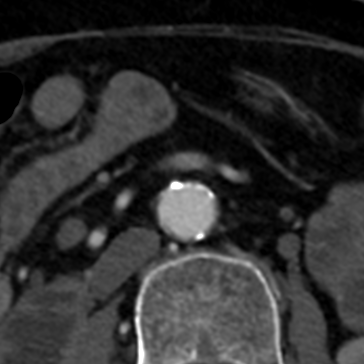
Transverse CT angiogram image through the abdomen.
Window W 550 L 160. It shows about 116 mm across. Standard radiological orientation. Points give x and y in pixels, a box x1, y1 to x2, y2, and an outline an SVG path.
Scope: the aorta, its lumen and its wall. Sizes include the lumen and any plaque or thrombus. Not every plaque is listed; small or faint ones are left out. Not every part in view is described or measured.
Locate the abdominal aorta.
x1=159 y1=176 x2=223 y2=240.
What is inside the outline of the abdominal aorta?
Patent lumen: outline M184 184L202 191L216 205L210 227L189 238H180L172 230H166L159 217V202L165 190L178 191Z, about 250 HU. Non-calcified wall material: (x=219, y=213), on the left posterior side, near 10 HU. Wall calcification: (x=175, y=185), on the right anterior side; (x=199, y=236), on the posterior side.
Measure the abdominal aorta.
21 x 21 mm.
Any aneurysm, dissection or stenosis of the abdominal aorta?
No aneurysm, dissection or stenosis.